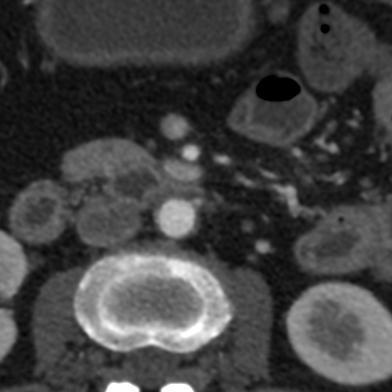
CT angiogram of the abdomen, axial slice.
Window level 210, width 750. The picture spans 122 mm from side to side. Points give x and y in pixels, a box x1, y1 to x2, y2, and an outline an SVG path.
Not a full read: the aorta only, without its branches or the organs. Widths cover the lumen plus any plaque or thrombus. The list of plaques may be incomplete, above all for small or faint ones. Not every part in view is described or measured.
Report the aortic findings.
Abdominal aorta outline M168 199L188 201L195 210L193 227L179 237L166 234L157 221V212Z: no aneurysm, dissection or stenosis, about 12 mm across.